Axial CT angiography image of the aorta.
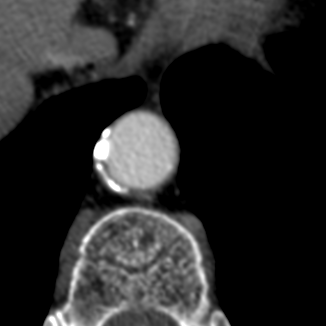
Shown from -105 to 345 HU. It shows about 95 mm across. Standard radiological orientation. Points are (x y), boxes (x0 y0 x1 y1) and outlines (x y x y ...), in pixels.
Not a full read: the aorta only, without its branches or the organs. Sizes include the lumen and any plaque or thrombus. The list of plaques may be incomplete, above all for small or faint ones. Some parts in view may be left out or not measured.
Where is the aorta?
(94 113 176 195).
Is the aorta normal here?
Single lumen, without aneurysm or stenosis.
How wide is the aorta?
Measuring 25 by 24 mm.
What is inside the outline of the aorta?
Patent lumen: outline (131 113 154 115 171 134 171 167 148 188 125 186 112 177 107 163 107 140 115 125). Non-calcified wall material: (152 191), on the posterior side, near 40 HU. Calcified plaque: (102 148), along the right wall; (115 187), along the right posterior wall.